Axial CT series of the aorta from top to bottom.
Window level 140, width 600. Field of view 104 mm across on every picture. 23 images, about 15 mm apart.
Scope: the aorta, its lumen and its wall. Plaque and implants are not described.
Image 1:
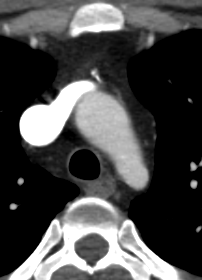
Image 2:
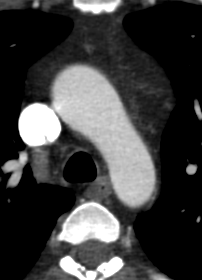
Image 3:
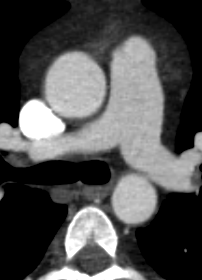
Images 1-3 pass through the ascending aorta, aortic arch and descending aorta.
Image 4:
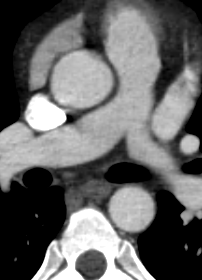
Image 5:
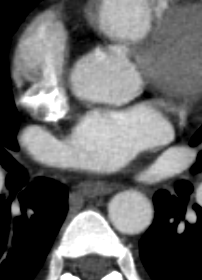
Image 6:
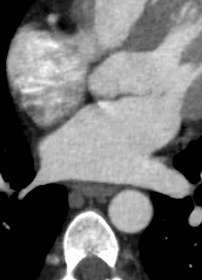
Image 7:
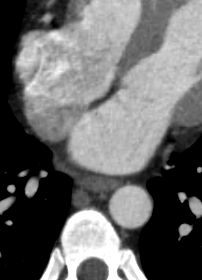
Images 4-7 pass through the ascending aorta and descending aorta.
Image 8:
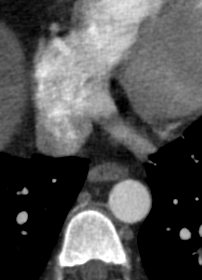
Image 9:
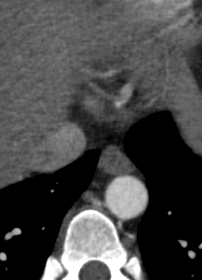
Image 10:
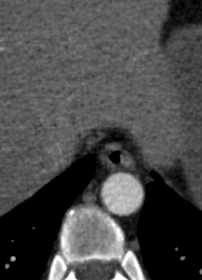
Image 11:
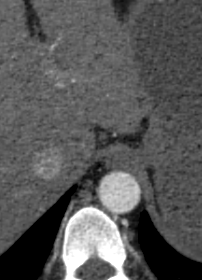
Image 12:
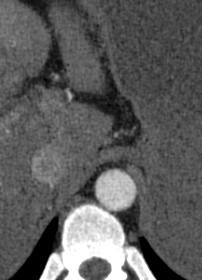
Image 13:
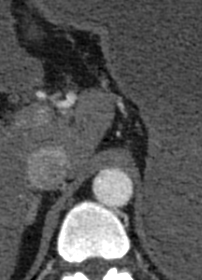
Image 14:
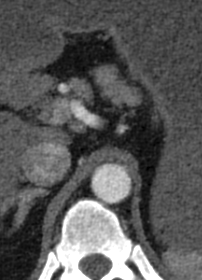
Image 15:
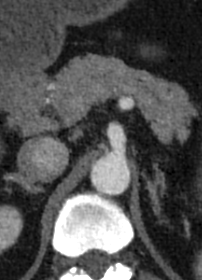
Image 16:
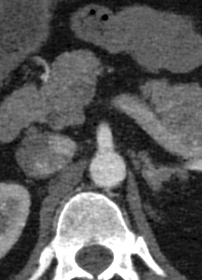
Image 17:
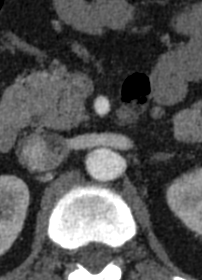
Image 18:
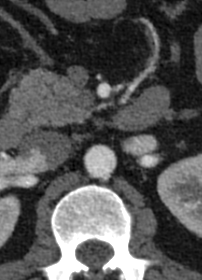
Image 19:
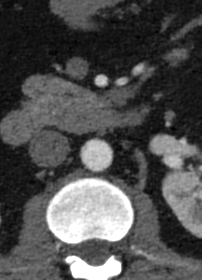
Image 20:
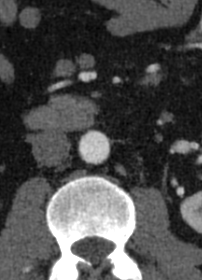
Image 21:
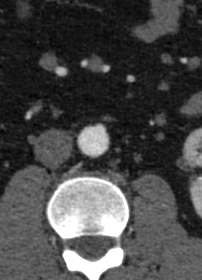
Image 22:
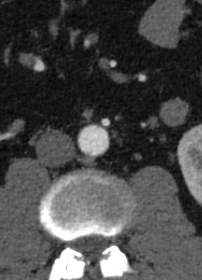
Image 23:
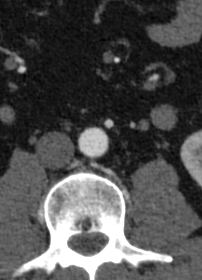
Images 20-23 pass through the abdominal aorta.
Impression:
Arterial phase. The aortic blood measures about 290 HU. Normal aorta of an adult under 30.